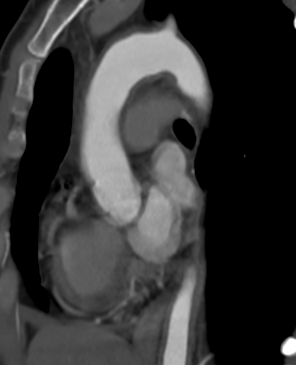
Oblique sagittal (candy-cane) CT angiogram reformat of the thoracic aorta.
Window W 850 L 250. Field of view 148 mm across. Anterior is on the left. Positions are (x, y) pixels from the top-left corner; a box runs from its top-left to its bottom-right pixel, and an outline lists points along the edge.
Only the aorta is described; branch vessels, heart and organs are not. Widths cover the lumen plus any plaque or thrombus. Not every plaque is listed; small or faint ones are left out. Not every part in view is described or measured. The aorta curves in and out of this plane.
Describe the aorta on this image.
Aorta from the ascending part to the descending thoracic part outline (168, 27) (197, 60) (206, 85) (203, 103) (185, 93) (170, 71) (139, 78) (118, 111) (116, 135) (125, 168) (140, 191) (93, 191) (95, 180) (84, 170) (83, 140) (87, 97) (96, 70) (121, 39): no aneurysm, dissection or stenosis, cut off-center by this plane.
Aorta from the descending thoracic part to the diaphragm outline (191, 275) (185, 363) (164, 364) (174, 305) (185, 285) (185, 280) (190, 279): single lumen, without aneurysm or stenosis, up to about 10 mm wide on this picture.